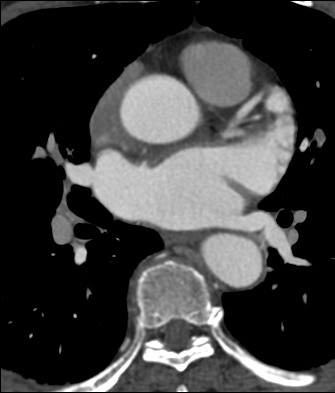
Axial CT angiography image of the chest.
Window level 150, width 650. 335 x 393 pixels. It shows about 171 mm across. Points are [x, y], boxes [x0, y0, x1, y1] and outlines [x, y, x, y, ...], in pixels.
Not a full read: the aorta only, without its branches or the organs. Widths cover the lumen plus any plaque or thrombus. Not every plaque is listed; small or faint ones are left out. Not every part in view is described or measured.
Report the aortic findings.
Descending aorta [204, 234, 260, 285]: no aneurysm, dissection or stenosis, short axis about 24 mm (oblique cut).